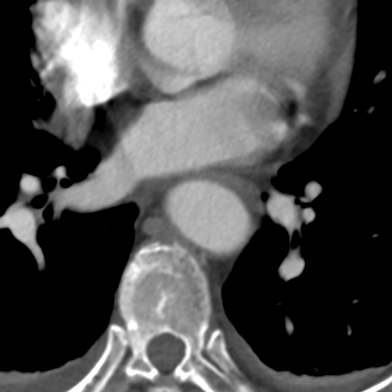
Axial CT angiogram image of the chest.
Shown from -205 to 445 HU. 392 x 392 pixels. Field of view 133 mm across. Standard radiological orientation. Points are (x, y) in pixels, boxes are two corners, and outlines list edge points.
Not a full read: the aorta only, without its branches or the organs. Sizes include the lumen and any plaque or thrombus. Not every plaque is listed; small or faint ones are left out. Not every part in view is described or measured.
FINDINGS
Descending aorta (167, 179)-(249, 253): single lumen, without aneurysm or stenosis, short axis about 22 mm (oblique cut).
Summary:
No aneurysm, dissection or stenosis here.